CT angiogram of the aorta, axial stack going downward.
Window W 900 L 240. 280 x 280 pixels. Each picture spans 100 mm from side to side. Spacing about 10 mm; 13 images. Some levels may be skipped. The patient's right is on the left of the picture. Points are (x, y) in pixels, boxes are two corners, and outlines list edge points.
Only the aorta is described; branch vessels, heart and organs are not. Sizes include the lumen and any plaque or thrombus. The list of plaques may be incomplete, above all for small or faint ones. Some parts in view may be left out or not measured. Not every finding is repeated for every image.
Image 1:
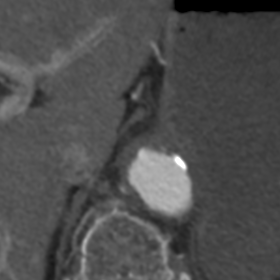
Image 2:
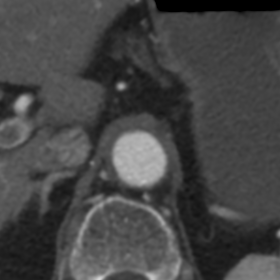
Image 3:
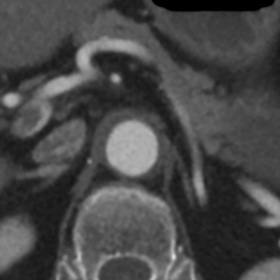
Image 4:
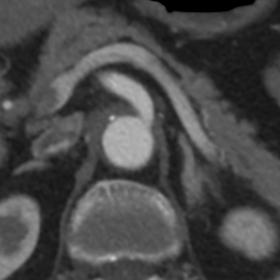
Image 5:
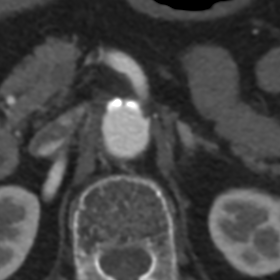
Image 2. Aorta outline (132, 118) (149, 118) (160, 124) (176, 142) (174, 160) (162, 176) (149, 185) (130, 185) (118, 175) (107, 158) (109, 134) (121, 122): single lumen, without aneurysm or stenosis, diameter about 24 mm. Contrast-filled lumen: (139, 159). Non-calcified plaque or thrombus: (155, 129), on the anterior side.
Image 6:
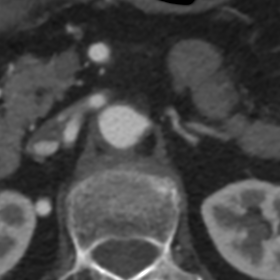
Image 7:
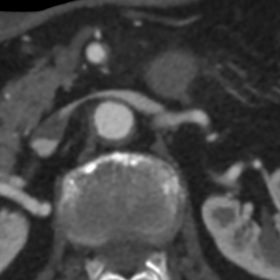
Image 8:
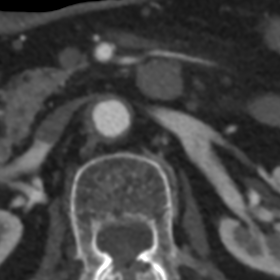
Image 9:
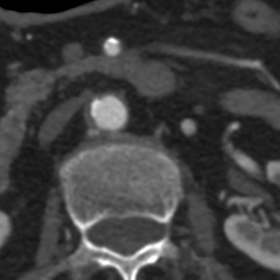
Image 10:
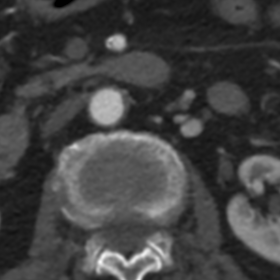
Image 10. Abdominal aorta outline (103, 85) (115, 85) (127, 96) (127, 108) (113, 123) (100, 123) (90, 113) (90, 100): no aneurysm, dissection or stenosis, 15 x 13 mm.
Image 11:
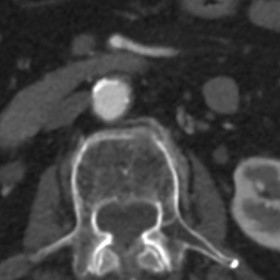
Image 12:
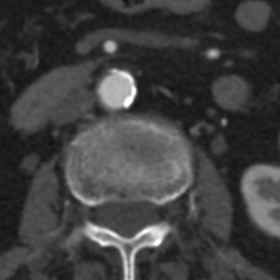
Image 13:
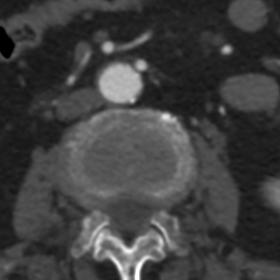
Image 12. Abdominal aorta outline (117, 66) (127, 66) (138, 74) (138, 93) (127, 108) (107, 106) (98, 93) (100, 81): not aneurysmal, dissected or narrowed, 16 x 14 mm. Contrast-filled lumen: (114, 91). Wall calcification: (127, 102), on the left posterior side.
Summary:
No aneurysm, dissection or stenosis on these images. Atherosclerosis, with calcified plaque and non-calcified plaque or thrombus.